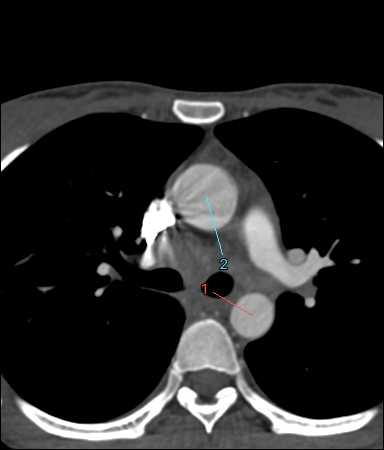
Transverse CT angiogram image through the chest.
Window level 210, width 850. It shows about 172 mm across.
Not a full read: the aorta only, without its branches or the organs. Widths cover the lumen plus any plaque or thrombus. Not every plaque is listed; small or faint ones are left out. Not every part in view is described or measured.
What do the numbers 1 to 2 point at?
1. Patent lumen of the descending thoracic aorta.
2. Patent lumen of the ascending aorta.
No aneurysm, dissection or stenosis here.